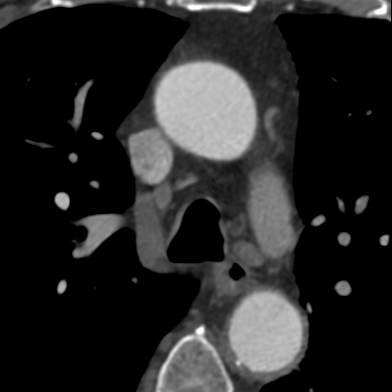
CT angiography of the chest, axial slice.
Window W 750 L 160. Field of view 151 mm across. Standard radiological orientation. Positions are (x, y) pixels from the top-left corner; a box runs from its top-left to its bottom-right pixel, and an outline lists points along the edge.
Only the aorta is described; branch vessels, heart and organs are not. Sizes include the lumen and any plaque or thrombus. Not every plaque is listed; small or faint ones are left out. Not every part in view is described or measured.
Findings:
Ascending aorta (156, 63)-(256, 159): borderline in width, below aneurysm size; no dissection or stenosis, about 35 mm wide, cut at a slant. Patent lumen: about 340 HU.
Descending thoracic aorta (231, 292)-(301, 371): single lumen, without aneurysm or stenosis, diameter about 29 mm. Patent lumen: about 310 HU.
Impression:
Borderline calibre of the ascending aorta.